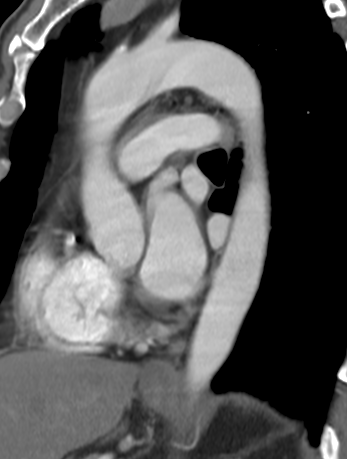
CT angiography, oblique sagittal view along the aortic arch.
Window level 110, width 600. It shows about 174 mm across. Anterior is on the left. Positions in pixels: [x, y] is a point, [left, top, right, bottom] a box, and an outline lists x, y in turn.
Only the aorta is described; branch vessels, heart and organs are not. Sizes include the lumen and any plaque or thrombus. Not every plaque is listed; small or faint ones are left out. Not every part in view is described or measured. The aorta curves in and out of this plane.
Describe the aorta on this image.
Aorta from the ascending part to the descending thoracic part: outline [163, 39, 213, 44, 241, 61, 258, 96, 255, 138, 253, 129, 251, 142, 248, 124, 234, 108, 197, 85, 150, 95, 106, 142, 106, 167, 135, 208, 150, 217, 141, 222, 143, 235, 91, 235, 83, 194, 89, 84, 103, 66]
- finding: single lumen, without aneurysm or stenosis
- size: only partly in this plane
Descending aorta: outline [254, 159, 255, 172, 258, 169, 262, 173, 258, 177, 262, 180, 265, 214, 265, 236, 258, 276, 222, 360, 203, 380, 200, 387, 197, 389, 195, 385, 194, 389, 192, 377, 189, 375, 192, 347, 208, 295, 231, 239, 241, 196, 254, 180]
- finding: single lumen, without aneurysm or stenosis
- size: greatest width here about 20 mm